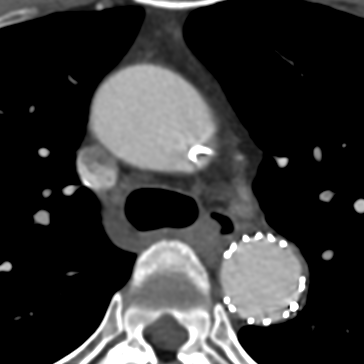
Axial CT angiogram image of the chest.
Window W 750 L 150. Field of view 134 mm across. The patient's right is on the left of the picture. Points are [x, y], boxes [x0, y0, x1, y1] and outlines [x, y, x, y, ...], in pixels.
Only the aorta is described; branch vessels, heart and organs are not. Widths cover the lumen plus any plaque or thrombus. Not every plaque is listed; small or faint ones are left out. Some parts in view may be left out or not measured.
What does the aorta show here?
Ascending aorta: [93, 65, 213, 170]
- finding: mildly dilated
- size: measuring 43 by 37 mm
- lumen: about 290 HU
Descending thoracic aorta: [221, 240, 300, 319]
- finding: single lumen, without aneurysm or stenosis
- size: diameter about 29 mm
- lumen: about 290 HU
Bright stent struts ring the lumen.